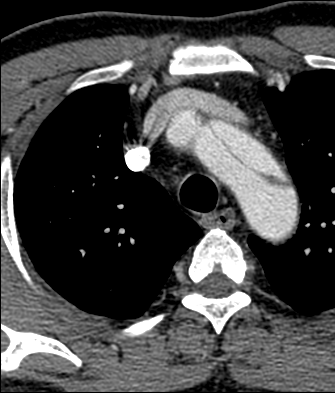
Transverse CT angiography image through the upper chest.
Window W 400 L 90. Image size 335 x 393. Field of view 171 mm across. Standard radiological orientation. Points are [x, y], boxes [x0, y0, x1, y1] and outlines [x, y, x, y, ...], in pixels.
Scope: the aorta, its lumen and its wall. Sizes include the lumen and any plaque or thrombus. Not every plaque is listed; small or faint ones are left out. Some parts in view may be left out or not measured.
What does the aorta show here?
Aortic arch outline [214, 119, 227, 121, 258, 141, 281, 169, 287, 185, 294, 192, 296, 207, 294, 224, 285, 236, 271, 239, 261, 235, 248, 221, 236, 194, 199, 159, 191, 147, 195, 123]: dissection, cut lengthwise, about 27 mm wide. True lumen: [249, 152], about 210 HU. False lumen: outline [196, 122, 214, 132, 235, 159, 270, 185, 277, 185, 282, 189, 287, 186, 294, 192, 295, 220, 285, 236, 271, 239, 261, 235, 248, 221, 236, 193, 199, 159, 192, 146, 195, 140, 191, 138], about 200 HU.